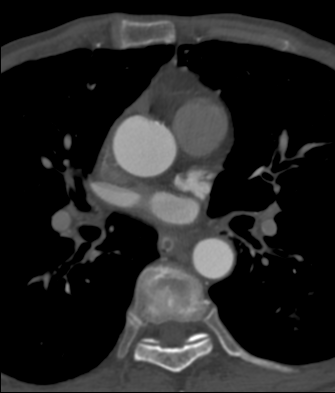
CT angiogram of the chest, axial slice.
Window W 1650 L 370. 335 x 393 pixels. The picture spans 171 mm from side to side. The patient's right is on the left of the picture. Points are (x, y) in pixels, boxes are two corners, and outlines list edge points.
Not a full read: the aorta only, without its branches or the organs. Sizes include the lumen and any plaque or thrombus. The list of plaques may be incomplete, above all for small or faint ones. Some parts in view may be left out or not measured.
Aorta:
Proximal ascending aorta (113, 115)-(176, 176): not aneurysmal, dissected or narrowed, measuring 34 by 31 mm.
Descending aorta (193, 238)-(233, 278): no aneurysm, dissection or stenosis, diameter about 21 mm. Contrast-filled lumen: about 680 HU.
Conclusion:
No aneurysm, dissection or stenosis here.